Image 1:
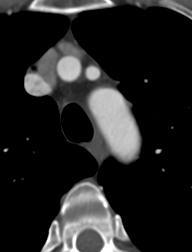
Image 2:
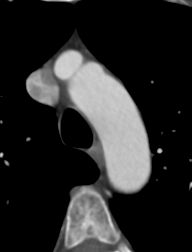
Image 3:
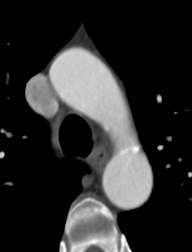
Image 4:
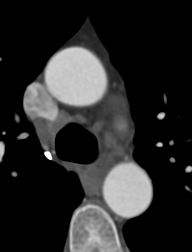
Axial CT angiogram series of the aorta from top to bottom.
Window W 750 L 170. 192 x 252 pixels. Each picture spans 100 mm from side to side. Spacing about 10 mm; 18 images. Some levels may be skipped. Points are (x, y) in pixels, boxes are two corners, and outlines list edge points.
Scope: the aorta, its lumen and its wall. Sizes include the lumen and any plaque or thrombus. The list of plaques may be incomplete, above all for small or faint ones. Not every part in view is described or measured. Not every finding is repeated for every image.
Image 3. Aortic arch outline (70, 48) (82, 48) (96, 57) (112, 75) (124, 100) (130, 131) (140, 144) (140, 152) (147, 160) (151, 171) (149, 193) (135, 207) (120, 207) (109, 199) (104, 190) (104, 170) (116, 152) (116, 142) (99, 122) (67, 104) (55, 91) (49, 77) (49, 71) (55, 59): no aneurysm, dissection or stenosis, seen along its length, about 28 mm in width.
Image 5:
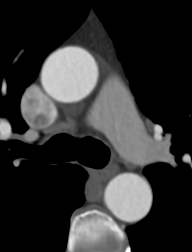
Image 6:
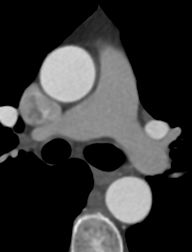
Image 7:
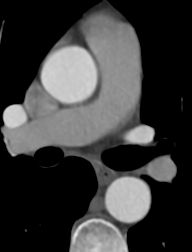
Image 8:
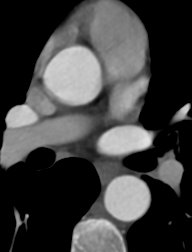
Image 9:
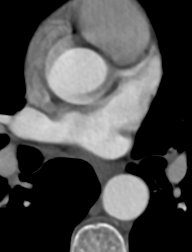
Image 5. Ascending aorta (41, 47)-(97, 101): not aneurysmal, dissected or narrowed, 30 x 28 mm. Descending thoracic aorta (104, 173)-(151, 221): no aneurysm, dissection or stenosis, diameter about 25 mm.
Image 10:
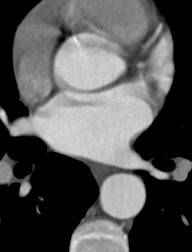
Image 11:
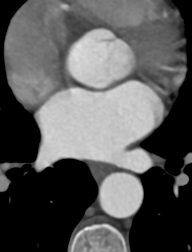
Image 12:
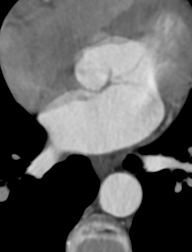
Image 12. Descending thoracic aorta (100, 173)-(140, 215): single lumen, without aneurysm or stenosis, measuring 23 by 21 mm.
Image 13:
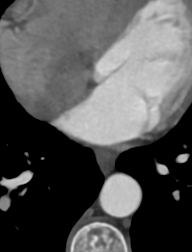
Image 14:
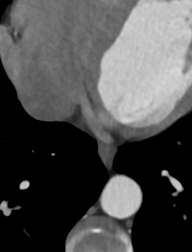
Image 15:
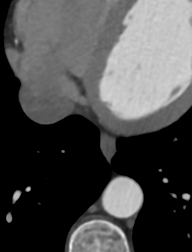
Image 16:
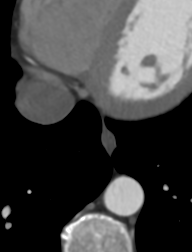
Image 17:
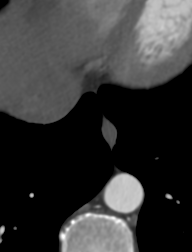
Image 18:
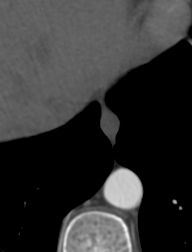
Image 18. Descending thoracic aorta (104, 169)-(142, 208): no aneurysm, dissection or stenosis, diameter about 20 mm.
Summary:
No aneurysm, dissection or stenosis on these images.